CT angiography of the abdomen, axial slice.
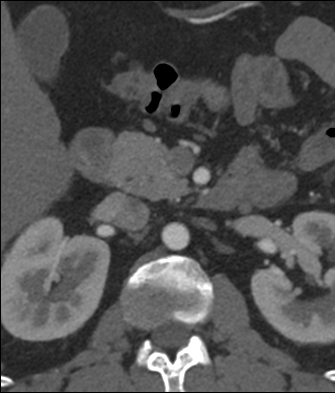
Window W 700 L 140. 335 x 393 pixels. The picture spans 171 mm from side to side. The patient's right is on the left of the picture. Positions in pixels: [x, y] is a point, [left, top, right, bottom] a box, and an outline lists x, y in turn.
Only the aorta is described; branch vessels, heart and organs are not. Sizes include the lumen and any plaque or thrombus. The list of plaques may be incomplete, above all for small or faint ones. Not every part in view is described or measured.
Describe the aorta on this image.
[{"segment": "abdominal aorta", "location": "[164, 225, 186, 248]", "finding": "normal", "size": "measuring 13 by 11 mm", "contrast-filled lumen": "about 260 HU"}]